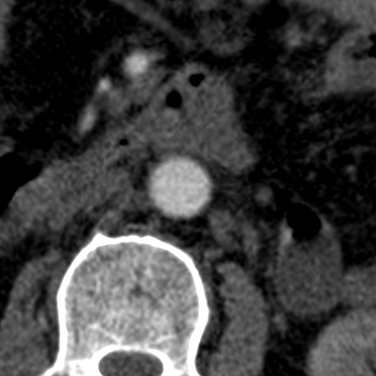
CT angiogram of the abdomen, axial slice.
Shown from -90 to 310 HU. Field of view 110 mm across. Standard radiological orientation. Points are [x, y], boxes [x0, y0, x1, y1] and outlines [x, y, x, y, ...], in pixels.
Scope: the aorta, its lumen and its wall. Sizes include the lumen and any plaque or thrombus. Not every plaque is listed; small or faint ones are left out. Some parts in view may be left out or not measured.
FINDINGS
Abdominal aorta outline [171, 160, 187, 160, 206, 177, 206, 198, 194, 212, 166, 212, 152, 196, 152, 179]: no aneurysm, dissection or stenosis, about 16 mm across.
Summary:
No aneurysm, dissection or stenosis here.